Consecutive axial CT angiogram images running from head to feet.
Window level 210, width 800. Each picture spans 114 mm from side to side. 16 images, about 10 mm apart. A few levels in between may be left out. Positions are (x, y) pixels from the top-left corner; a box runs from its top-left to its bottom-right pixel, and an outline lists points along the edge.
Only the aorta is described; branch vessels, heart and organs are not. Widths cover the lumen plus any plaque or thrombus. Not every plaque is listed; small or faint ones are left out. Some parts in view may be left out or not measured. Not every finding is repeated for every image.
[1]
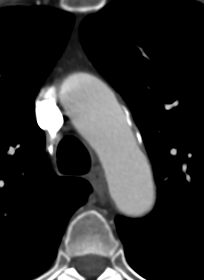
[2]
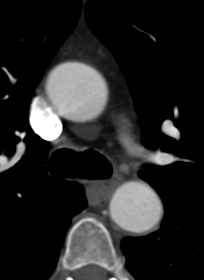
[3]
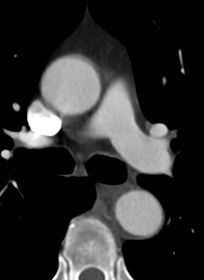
Image 3. Ascending aorta (42, 56)-(99, 114): no aneurysm, dissection or stenosis, diameter about 32 mm. Descending thoracic aorta (115, 191)-(161, 235): no aneurysm, dissection or stenosis, about 25 mm across.
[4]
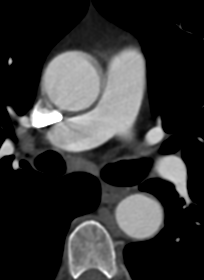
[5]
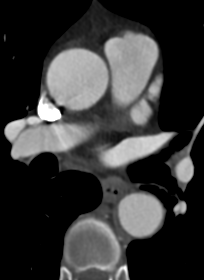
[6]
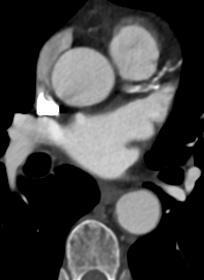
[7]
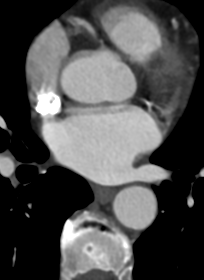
Image 4. Ascending aorta (43, 52)-(100, 111): not aneurysmal, dissected or narrowed, 34 x 32 mm. Descending thoracic aorta (115, 195)-(161, 237): not aneurysmal, dissected or narrowed, measuring 26 by 24 mm.
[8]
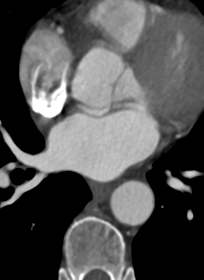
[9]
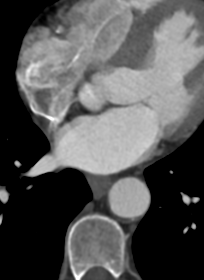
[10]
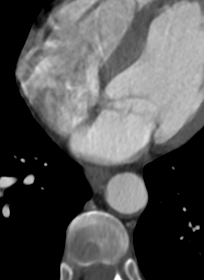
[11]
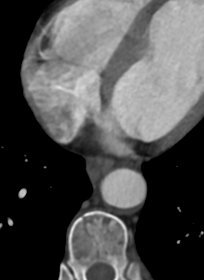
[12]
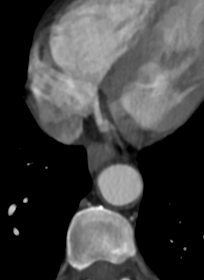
Image 9. Descending thoracic aorta (109, 178)-(149, 218): not aneurysmal, dissected or narrowed, measuring 23 by 23 mm.
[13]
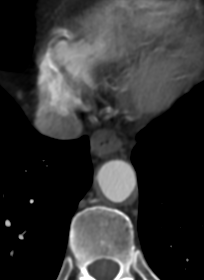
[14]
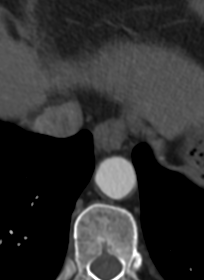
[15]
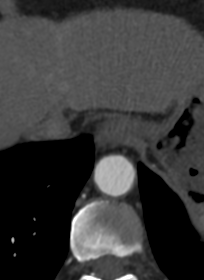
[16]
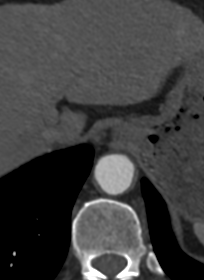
Image 13. Descending thoracic aorta (97, 161)-(135, 201): no aneurysm, dissection or stenosis, diameter about 22 mm.
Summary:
No aneurysm, dissection or stenosis on these images. Atherosclerosis, with calcified plaque.